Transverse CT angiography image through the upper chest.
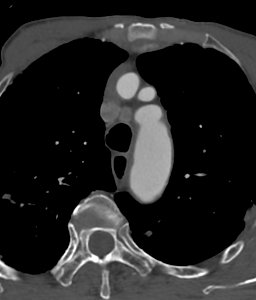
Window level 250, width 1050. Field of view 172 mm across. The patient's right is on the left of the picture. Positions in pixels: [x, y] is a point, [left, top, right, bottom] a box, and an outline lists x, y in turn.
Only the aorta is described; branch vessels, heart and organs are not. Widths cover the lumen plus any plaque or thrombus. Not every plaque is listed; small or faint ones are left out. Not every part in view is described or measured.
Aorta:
Aortic arch outline [147, 104, 152, 104, 160, 109, 159, 121, 165, 127, 170, 142, 170, 167, 166, 183, 160, 191, 151, 199, 143, 200, 131, 187, 131, 171, 134, 164, 136, 144, 141, 129, 141, 125, 136, 120, 136, 113]: single lumen, without aneurysm or stenosis, cut lengthwise, about 25 mm wide.
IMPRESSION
No aneurysm, dissection or stenosis here.